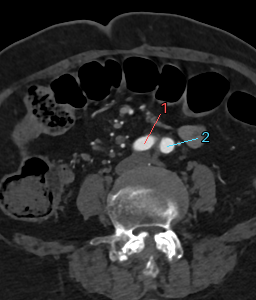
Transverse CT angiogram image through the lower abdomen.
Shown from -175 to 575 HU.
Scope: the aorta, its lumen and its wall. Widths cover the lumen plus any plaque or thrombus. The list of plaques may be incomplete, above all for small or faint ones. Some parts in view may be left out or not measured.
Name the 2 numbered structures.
1. Contrast-filled lumen of the right iliac artery.
2. Contrast-filled lumen of the left iliac artery.
No aneurysm, dissection or stenosis here.